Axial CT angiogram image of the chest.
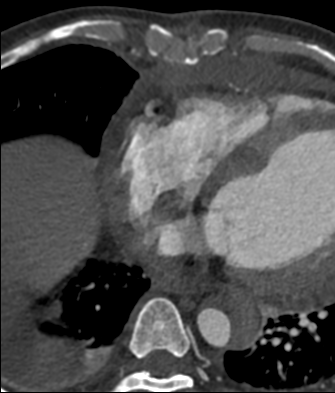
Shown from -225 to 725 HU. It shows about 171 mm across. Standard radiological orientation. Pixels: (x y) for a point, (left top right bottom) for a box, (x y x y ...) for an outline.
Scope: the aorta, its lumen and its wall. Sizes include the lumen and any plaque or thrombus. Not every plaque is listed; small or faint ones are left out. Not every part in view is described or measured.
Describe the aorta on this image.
Descending aorta: outline (224 288 235 288 245 292 256 303 260 313 260 324 256 334 245 345 235 349 224 349 210 344 204 338 198 324 198 316 203 303 214 292)
- finding: dissection
- size: measuring 32 by 31 mm
- true lumen: outline (207 308 220 310 230 323 230 336 223 346 210 344 199 329 199 313), on the right posterior side, near 350 HU
- non-calcified plaque or thrombus: (242 313), along the left anterior wall